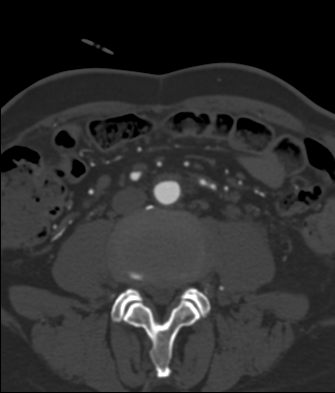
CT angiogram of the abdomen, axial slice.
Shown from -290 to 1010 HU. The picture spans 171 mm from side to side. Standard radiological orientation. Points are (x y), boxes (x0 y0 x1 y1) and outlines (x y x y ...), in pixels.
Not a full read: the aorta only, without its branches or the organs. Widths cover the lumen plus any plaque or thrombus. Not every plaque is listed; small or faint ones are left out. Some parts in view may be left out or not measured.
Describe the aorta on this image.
Abdominal aorta (153 181 180 203): no aneurysm, dissection or stenosis, measuring 14 by 12 mm.